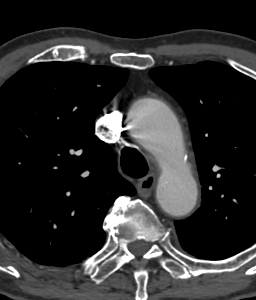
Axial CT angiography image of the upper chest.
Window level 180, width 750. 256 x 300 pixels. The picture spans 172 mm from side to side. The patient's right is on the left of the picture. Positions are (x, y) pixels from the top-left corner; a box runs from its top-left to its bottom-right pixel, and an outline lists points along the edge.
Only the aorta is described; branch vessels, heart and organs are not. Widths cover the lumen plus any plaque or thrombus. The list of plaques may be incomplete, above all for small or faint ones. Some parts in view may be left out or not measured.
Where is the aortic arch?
Outline (144, 98) (157, 99) (163, 102) (176, 117) (183, 138) (190, 144) (195, 164) (193, 178) (199, 189) (200, 199) (196, 209) (185, 217) (171, 217) (160, 209) (156, 199) (156, 189) (160, 175) (159, 166) (154, 156) (140, 144) (127, 129) (127, 114) (129, 110) (136, 101).
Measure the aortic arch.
Cut lengthwise, about 31 mm wide.
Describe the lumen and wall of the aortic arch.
Contrast-filled lumen: about 280 HU. Non-calcified plaque or thrombus: outline (184, 141) (190, 144) (188, 148) (193, 153) (195, 164) (195, 171) (193, 172) (191, 171) (191, 164) (187, 161) (188, 155), about 20 HU. Wall calcification: (185, 157).
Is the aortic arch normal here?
Single lumen, without aneurysm or stenosis.